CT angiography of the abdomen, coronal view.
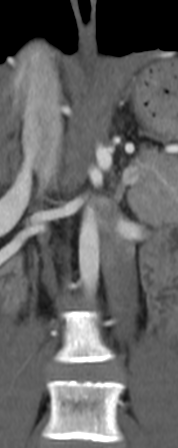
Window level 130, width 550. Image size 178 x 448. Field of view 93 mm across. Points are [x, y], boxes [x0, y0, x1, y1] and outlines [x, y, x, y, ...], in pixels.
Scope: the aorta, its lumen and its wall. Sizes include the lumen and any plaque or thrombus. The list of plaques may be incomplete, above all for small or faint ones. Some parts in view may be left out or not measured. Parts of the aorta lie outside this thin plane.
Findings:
Abdominal aorta [80, 216, 97, 284]: no aneurysm, dissection or stenosis, greatest width here about 9 mm.
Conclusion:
No aneurysm, dissection or stenosis here.